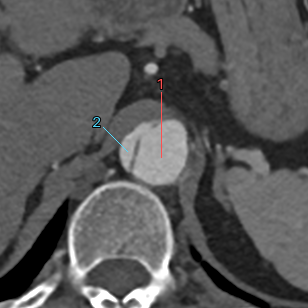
Transverse CT angiography image through the aorta.
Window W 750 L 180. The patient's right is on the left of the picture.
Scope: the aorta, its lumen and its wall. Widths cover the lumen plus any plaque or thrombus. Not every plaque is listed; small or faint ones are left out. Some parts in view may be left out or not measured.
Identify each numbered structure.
1. False lumen of the aorta.
2. True lumen of the aorta.
Dissection of the aorta.